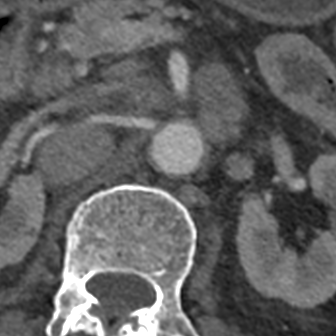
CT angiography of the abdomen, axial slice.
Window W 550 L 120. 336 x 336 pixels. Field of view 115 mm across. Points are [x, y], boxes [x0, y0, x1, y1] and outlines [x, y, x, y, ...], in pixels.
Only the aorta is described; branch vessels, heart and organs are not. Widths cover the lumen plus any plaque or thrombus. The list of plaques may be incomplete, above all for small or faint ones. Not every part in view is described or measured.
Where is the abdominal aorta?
[152, 122, 203, 174].
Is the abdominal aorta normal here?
Not aneurysmal, dissected or narrowed.
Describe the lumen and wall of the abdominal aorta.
Lumen: near 200 HU.
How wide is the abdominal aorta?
Diameter about 18 mm.